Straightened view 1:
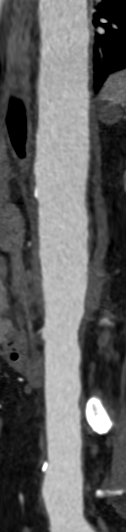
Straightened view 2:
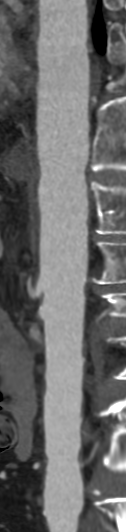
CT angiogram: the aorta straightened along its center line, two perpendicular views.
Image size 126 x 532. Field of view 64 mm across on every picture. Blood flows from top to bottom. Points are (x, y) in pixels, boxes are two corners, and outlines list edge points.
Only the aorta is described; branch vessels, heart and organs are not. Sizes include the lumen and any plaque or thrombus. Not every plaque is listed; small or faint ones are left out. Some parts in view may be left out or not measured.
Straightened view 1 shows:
Aorta from the descending thoracic part to the abdominal part (32, 0)-(93, 531): no aneurysm, dissection or stenosis, up to about 27 mm wide on this picture. Non-calcified plaque or thrombus: (81, 330), near 40 HU. Calcified plaque: (36, 194); (45, 466).
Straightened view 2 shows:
Aorta from the descending thoracic part to the abdominal part (32, 0)-(89, 531): single lumen, without aneurysm or stenosis, greatest width here about 26 mm.
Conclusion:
No aneurysm, dissection or stenosis here. Atherosclerosis, with calcified plaque and non-calcified plaque or thrombus.